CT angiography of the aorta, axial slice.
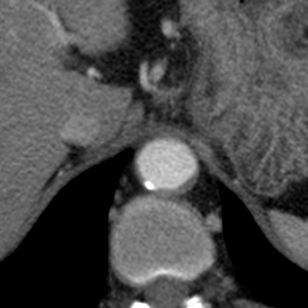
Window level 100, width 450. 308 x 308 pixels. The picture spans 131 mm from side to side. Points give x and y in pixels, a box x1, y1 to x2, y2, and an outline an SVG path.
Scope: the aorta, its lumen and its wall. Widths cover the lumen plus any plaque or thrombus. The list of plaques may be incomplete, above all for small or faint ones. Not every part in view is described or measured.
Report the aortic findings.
Aorta x1=138 y1=142 x2=196 y2=193: no aneurysm, dissection or stenosis, 25 x 22 mm. Non-calcified wall material: outline M187 178L192 180L186 188L176 193L162 191L175 189Z, on the left posterior side. Wall calcification: (x=148, y=185), along the right posterior wall.